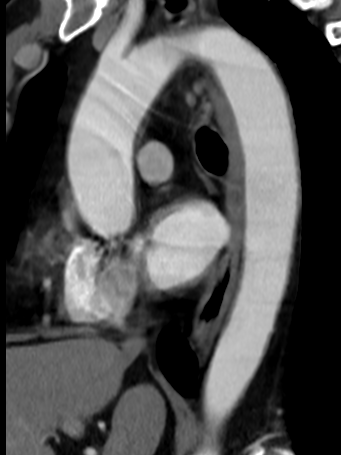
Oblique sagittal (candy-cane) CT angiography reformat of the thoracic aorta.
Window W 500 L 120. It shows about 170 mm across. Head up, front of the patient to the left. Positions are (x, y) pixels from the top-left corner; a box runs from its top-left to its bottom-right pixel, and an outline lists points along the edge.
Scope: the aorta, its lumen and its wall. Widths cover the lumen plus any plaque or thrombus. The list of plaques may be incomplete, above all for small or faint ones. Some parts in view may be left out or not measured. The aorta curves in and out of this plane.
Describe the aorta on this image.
Aorta from the ascending part to the descending thoracic part outline (209, 27) (244, 39) (276, 77) (291, 112) (297, 181) (286, 277) (271, 331) (234, 405) (214, 426) (206, 412) (206, 383) (246, 258) (245, 159) (215, 69) (194, 55) (173, 69) (134, 132) (132, 178) (69, 178) (68, 165) (76, 112) (107, 59) (153, 39): not aneurysmal, dissected or narrowed, up to about 32 mm wide on this picture.